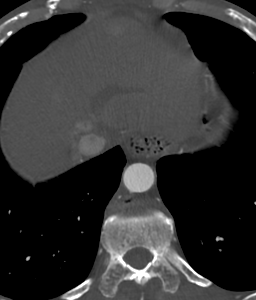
Axial CT angiography image of the aorta.
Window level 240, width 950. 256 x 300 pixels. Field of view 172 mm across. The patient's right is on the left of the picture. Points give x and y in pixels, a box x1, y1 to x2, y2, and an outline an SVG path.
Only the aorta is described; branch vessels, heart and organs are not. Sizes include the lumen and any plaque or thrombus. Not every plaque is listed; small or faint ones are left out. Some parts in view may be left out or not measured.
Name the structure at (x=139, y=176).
Patent lumen of the aorta.
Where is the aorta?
x1=124 y1=164 x2=153 y2=191.
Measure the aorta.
Measuring 20 by 19 mm.
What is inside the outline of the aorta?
Patent lumen: about 410 HU.
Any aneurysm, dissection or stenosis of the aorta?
Single lumen, without aneurysm or stenosis.